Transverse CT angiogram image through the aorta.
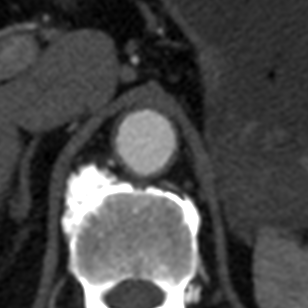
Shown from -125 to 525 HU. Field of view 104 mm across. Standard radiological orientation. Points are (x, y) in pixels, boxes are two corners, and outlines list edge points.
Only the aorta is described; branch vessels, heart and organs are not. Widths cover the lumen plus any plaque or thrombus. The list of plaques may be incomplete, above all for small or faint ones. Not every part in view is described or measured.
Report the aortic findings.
Aorta (113, 110)-(176, 173): no aneurysm, dissection or stenosis, about 21 mm across. Lumen: about 290 HU.